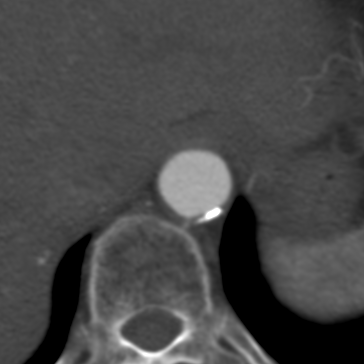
CT angiography of the aorta, axial slice.
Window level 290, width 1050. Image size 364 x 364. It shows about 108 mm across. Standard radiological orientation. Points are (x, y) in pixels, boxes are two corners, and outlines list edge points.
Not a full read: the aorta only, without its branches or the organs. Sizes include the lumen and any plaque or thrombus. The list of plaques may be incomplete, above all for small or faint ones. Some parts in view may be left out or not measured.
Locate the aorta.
(153, 139)-(236, 222).
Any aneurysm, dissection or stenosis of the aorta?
Not aneurysmal, dissected or narrowed.
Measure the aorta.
About 25 mm across.
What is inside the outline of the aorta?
Contrast-filled lumen: outline (193, 150) (211, 153) (225, 165) (229, 190) (223, 200) (217, 197) (199, 206) (194, 215) (183, 215) (164, 198) (160, 176) (174, 157). Non-calcified wall material: (193, 144), along the anterior wall, about 100 HU. Wall calcification: (213, 213), along the left posterior wall.